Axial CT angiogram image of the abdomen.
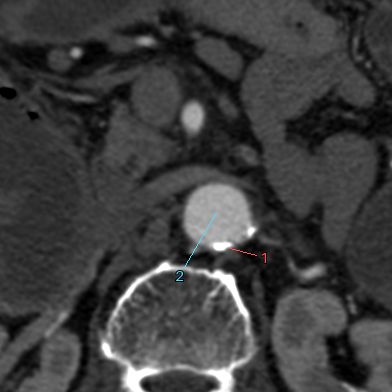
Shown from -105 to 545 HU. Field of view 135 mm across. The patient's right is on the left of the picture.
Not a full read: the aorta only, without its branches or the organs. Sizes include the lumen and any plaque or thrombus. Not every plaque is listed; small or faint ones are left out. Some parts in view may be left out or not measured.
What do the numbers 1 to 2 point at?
1. Wall calcification in the abdominal aorta.
2. Contrast-filled lumen of the abdominal aorta.
No aneurysm, dissection or stenosis here. Atherosclerosis, with calcified plaque.